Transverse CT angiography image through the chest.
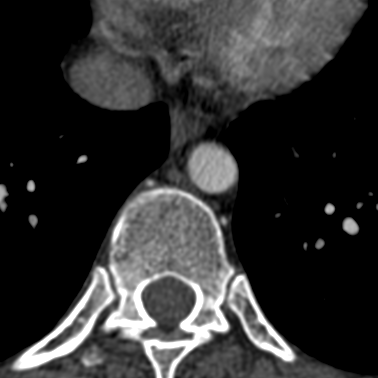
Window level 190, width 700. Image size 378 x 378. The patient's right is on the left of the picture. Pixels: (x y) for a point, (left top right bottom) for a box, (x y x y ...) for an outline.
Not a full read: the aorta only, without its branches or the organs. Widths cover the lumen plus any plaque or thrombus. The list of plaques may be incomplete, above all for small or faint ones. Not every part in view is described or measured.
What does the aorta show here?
[{"segment": "descending aorta", "location": "(188 145 235 192)", "finding": "single lumen, without aneurysm or stenosis"}]